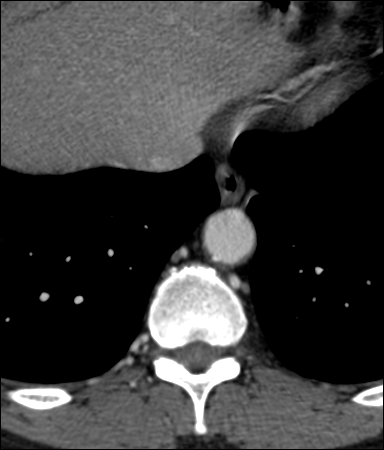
Axial CT angiogram image of the chest.
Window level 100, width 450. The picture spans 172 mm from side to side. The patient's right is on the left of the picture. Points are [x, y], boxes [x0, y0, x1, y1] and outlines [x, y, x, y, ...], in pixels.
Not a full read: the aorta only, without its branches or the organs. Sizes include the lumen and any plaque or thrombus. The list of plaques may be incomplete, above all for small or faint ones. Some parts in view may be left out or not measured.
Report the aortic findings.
[{"segment": "descending thoracic aorta", "location": "outline [228, 210, 239, 212, 254, 236, 251, 255, 236, 266, 213, 263, 203, 247, 206, 226, 213, 218]", "finding": "single lumen, without aneurysm or stenosis", "size": "measuring 25 by 23 mm", "contrast-filled lumen": "outline [228, 210, 236, 210, 242, 215, 241, 221, 249, 226, 252, 234, 251, 245, 236, 260, 216, 260, 207, 245, 206, 232, 209, 222, 219, 215, 225, 216], near 180 HU", "non-calcified wall material": "outline [249, 249, 252, 249, 251, 255, 243, 263, 232, 266, 232, 263], on the left posterior side, about 40 HU"}]